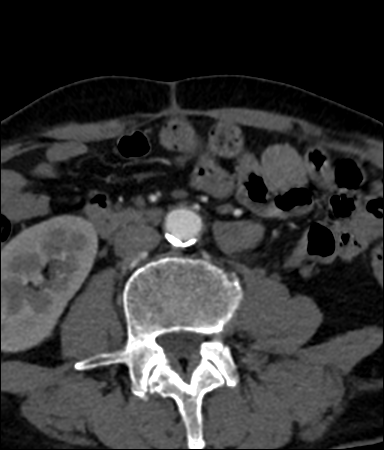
Axial CT angiography image of the abdomen.
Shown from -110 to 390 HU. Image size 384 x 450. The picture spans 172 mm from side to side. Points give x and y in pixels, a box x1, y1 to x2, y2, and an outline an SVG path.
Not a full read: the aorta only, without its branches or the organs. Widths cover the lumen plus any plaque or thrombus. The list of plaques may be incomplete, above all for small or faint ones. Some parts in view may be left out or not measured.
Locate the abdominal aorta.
Outline M177 209L191 210L201 223V235L197 242L186 248H177L165 237L164 220Z.
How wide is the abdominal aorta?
About 18 mm across.
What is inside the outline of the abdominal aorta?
Lumen: outline M177 209L191 210L200 221L197 236L185 242L168 231L167 217Z, about 250 HU. Wall calcification: (x=171, y=239), along the right posterior wall.
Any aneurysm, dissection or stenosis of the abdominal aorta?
Not aneurysmal, dissected or narrowed.